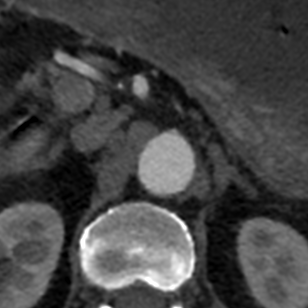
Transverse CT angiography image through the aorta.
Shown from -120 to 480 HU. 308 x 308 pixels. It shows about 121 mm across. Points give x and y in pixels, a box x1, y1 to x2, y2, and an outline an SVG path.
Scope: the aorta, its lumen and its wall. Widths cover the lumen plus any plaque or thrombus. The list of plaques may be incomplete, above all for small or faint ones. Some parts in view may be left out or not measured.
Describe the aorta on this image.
Aorta x1=139 y1=134 x2=192 y2=192: not aneurysmal, dissected or narrowed, measuring 24 by 21 mm. Patent lumen: about 270 HU.